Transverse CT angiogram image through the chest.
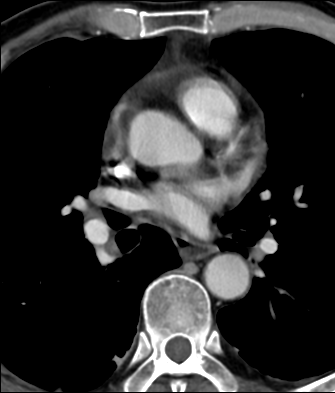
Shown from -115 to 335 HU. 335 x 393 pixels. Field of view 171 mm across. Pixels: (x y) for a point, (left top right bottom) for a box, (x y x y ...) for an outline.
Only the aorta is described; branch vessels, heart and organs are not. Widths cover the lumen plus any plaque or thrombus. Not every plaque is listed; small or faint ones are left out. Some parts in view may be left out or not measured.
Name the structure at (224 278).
Contrast-filled lumen of the descending aorta.
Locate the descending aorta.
(207 257 247 296).
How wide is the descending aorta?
About 21 mm across.
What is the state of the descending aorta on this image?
Not aneurysmal, dissected or narrowed.
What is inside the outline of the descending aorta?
Contrast-filled lumen: about 210 HU.